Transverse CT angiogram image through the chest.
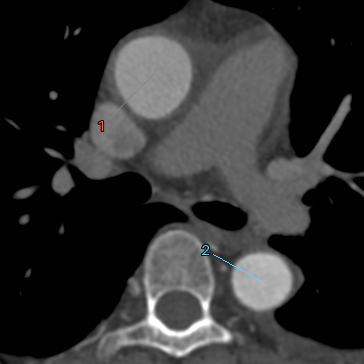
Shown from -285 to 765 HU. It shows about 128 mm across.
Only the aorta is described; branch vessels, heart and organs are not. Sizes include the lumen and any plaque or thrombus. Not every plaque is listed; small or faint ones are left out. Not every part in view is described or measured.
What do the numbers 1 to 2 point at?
1. Patent lumen of the ascending aorta.
2. Patent lumen of the descending aorta.
No aneurysm, dissection or stenosis here.